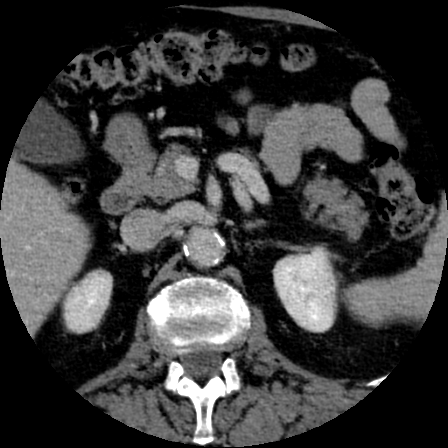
Axial CT image of the abdomen.
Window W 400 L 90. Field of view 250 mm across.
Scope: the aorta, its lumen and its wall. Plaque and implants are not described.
In view: abdominal aorta.
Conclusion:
Contrast-enhanced, venous phase. Attenuation in the aorta is near 140 HU. No significant aortic disease.